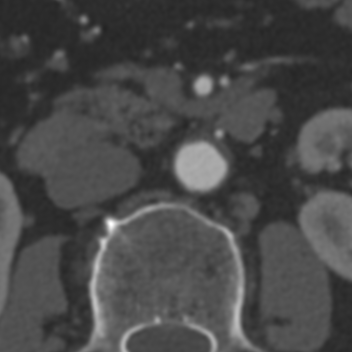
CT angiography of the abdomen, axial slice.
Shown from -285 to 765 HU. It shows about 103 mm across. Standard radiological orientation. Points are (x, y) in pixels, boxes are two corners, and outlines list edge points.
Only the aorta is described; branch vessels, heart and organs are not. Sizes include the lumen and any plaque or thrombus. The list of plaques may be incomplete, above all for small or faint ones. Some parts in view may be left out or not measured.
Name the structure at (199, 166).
Lumen of the abdominal aorta.
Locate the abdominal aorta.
(174, 142)-(226, 189).
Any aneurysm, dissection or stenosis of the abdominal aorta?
Single lumen, without aneurysm or stenosis.
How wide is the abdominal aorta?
Measuring 16 by 14 mm.
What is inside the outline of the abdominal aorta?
Lumen: near 400 HU.